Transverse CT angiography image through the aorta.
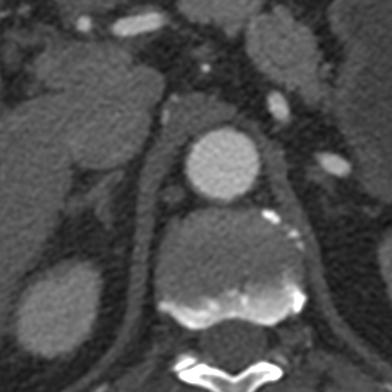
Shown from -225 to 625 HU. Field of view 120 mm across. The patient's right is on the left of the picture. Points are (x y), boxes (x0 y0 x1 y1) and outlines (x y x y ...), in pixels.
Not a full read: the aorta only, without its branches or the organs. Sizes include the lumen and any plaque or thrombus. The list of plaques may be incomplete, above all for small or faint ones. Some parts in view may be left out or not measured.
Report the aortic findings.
Aorta (190 132 255 197): not aneurysmal, dissected or narrowed, measuring 21 by 20 mm. Contrast-filled lumen: about 340 HU.